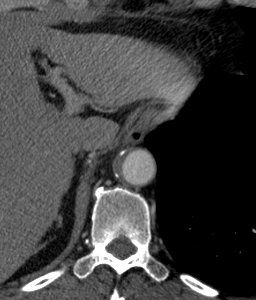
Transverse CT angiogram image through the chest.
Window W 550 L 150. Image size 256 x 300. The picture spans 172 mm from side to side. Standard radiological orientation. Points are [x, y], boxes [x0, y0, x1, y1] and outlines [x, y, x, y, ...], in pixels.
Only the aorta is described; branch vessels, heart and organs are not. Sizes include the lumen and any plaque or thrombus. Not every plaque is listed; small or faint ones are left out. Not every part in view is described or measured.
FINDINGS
Descending thoracic aorta outline [131, 150, 146, 152, 153, 159, 155, 164, 153, 179, 146, 186, 141, 188, 128, 187, 118, 177, 117, 164, 121, 153]: not aneurysmal, dissected or narrowed, diameter about 27 mm. Contrast-filled lumen: outline [138, 150, 144, 151, 150, 156, 153, 170, 151, 176, 145, 182, 136, 184, 131, 183, 125, 178, 122, 167, 127, 156]. Non-calcified wall material: outline [125, 154, 126, 157, 121, 167, 124, 178, 131, 184, 136, 185, 145, 183, 152, 176, 153, 171, 155, 171, 153, 179, 146, 186, 131, 188, 126, 186, 119, 179, 120, 174, 117, 171, 117, 164, 119, 159], on the right posterior side, about 70 HU. Calcified plaque: [122, 152], on the right anterior side.
Impression:
No aneurysm, dissection or stenosis here. Atherosclerosis, with calcified and non-calcified wall material.